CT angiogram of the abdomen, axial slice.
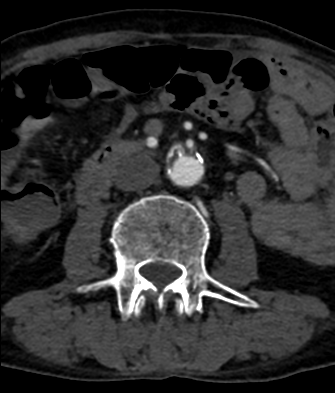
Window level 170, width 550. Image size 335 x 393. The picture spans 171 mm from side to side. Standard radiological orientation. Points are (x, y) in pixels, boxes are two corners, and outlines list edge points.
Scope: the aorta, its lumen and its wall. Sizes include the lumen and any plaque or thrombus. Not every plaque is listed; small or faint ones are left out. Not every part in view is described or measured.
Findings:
Abdominal aorta (166, 145)-(203, 184): not aneurysmal, dissected or narrowed, measuring 21 by 19 mm. Lumen: outline (181, 155) (197, 160) (202, 166) (202, 173) (193, 184) (181, 184) (170, 177) (174, 163), on the posterior side. Non-calcified wall material: outline (173, 153) (176, 153) (178, 158) (170, 169) (166, 166) (166, 162), on the right side; (189, 152), on the left anterior side. Wall calcification: (169, 171), on the right posterior side; (180, 154), on the anterior side; (198, 156), on the left side.
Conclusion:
No aneurysm, dissection or stenosis here. Atherosclerosis, with calcified and non-calcified wall material.